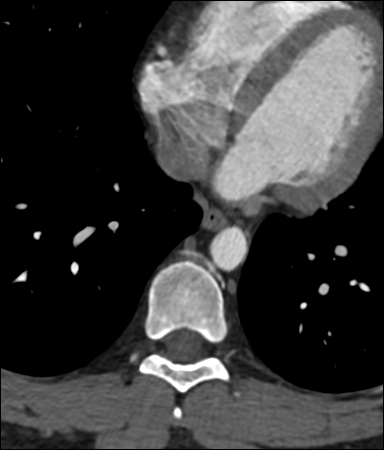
CT angiogram of the chest, axial slice.
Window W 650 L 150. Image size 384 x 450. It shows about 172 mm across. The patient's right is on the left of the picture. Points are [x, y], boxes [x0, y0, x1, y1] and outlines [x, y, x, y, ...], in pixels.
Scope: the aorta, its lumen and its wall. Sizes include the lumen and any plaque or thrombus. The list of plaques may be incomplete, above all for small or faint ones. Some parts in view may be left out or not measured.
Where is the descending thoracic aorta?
[212, 228, 245, 261].
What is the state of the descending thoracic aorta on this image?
Unremarkable.
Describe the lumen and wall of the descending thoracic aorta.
Patent lumen: about 320 HU.
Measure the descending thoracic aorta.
Diameter about 16 mm.